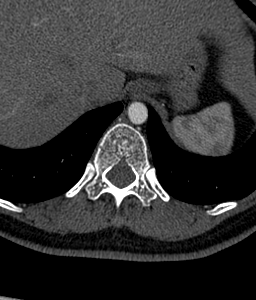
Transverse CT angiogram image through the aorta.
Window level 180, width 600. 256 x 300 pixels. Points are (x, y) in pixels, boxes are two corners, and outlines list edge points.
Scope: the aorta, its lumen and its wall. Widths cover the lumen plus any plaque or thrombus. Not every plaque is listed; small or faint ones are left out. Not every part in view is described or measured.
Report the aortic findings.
Aorta: (128, 102)-(147, 123)
- finding: not aneurysmal, dissected or narrowed
- lumen: near 280 HU